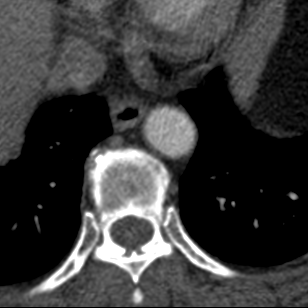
CT angiography of the chest, axial slice.
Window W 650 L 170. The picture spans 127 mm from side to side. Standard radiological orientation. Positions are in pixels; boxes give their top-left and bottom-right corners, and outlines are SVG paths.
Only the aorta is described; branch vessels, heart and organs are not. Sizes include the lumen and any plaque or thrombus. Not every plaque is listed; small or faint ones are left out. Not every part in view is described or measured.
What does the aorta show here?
Descending aorta x1=146 y1=109 x2=192 y2=155: single lumen, without aneurysm or stenosis, 21 x 18 mm. Contrast-filled lumen: about 250 HU.